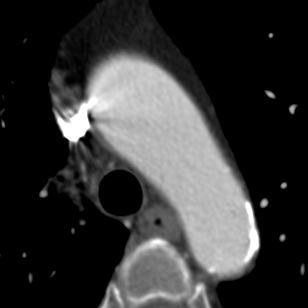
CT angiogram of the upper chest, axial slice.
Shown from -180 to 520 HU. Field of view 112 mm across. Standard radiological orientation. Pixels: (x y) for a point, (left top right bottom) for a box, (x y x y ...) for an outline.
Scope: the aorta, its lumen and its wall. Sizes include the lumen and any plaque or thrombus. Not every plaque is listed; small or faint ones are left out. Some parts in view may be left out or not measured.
Findings:
Aortic arch outline (120 58 155 65 181 89 200 116 222 162 250 202 259 247 252 260 238 270 210 273 197 260 181 214 168 195 116 149 97 126 97 116 120 102 123 93 118 88 101 92 94 86 94 78 107 63): no aneurysm, dissection or stenosis, cut lengthwise, about 30 mm wide. Contrast-filled lumen: near 330 HU. Calcified plaque: (212 269); (254 244).
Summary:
No aneurysm, dissection or stenosis here. Atherosclerosis, with aortic wall calcification.